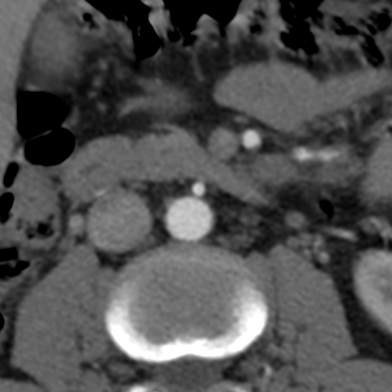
Transverse CT angiogram image through the abdomen.
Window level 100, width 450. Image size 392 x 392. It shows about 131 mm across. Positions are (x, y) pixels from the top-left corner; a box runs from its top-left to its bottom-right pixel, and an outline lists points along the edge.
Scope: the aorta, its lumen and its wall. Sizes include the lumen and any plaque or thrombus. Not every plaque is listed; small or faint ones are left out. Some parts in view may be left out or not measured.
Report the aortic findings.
Abdominal aorta: (167, 199)-(210, 239)
- finding: normal
- size: 15 x 14 mm
- contrast-filled lumen: about 220 HU